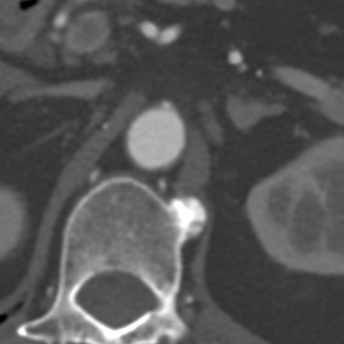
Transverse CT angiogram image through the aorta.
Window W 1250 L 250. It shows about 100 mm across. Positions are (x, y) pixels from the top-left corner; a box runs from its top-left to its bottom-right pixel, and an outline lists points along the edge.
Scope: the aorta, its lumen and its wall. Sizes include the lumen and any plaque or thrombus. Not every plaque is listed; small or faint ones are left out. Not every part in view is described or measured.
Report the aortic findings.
[{"segment": "aorta", "location": "(127, 107)-(186, 168)", "finding": "no aneurysm, dissection or stenosis", "size": "19 x 17 mm"}]